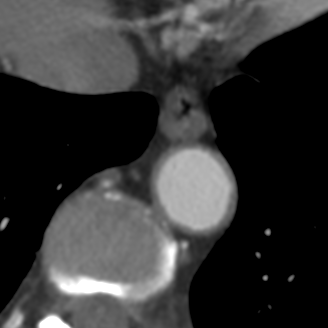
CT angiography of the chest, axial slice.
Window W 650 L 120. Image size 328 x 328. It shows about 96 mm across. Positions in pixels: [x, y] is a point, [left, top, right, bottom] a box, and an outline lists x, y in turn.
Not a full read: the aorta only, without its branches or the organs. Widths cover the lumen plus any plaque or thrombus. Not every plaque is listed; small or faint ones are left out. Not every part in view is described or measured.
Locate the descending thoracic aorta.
Outline [185, 150, 206, 152, 230, 176, 234, 187, 230, 217, 206, 234, 176, 229, 159, 212, 155, 201, 159, 171, 172, 156].
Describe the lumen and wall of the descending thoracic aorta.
Lumen: about 250 HU.
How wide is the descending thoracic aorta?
Diameter about 24 mm.
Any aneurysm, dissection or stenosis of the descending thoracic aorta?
No aneurysm, dissection or stenosis.